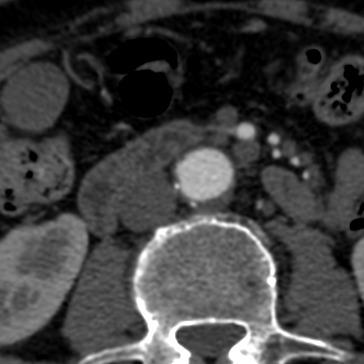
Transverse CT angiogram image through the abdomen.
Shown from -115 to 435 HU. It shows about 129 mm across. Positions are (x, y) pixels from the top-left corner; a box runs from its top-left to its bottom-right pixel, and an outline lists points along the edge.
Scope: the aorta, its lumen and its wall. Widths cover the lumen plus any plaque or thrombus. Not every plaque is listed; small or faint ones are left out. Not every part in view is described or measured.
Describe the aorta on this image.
[{"segment": "abdominal aorta", "location": "(175, 150)-(234, 207)", "finding": "not aneurysmal, dissected or narrowed", "size": "measuring 22 by 21 mm", "lumen": "(204, 174), about 260 HU", "non-calcified wall material": "outline (230, 183) (234, 188) (219, 205) (196, 205) (198, 200) (217, 197), on the left posterior side"}]